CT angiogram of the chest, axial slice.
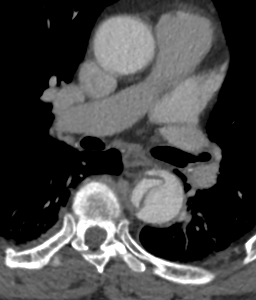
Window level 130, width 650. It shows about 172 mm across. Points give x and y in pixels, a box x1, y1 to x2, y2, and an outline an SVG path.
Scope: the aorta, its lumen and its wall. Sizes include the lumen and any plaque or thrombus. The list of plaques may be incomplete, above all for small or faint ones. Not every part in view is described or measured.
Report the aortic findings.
Ascending aorta x1=96 y1=18 x2=152 y2=72: borderline in width, below aneurysm size; no dissection or stenosis, 39 x 36 mm.
Descending aorta x1=131 y1=171 x2=181 y2=223: dissection, diameter about 35 mm. True lumen: outline M144 179L158 180L160 182L148 187L143 192L138 200L137 206L132 201L133 191Z, on the right anterior side. False lumen: outline M162 172L175 179L176 191L181 190L180 193H176L181 197L180 207L167 220L148 221L137 214L146 205L150 192L159 190V187L166 182L161 175Z, on the left posterior side, near 250 HU. Non-calcified wall material: outline M156 171L161 173L159 175L164 178L165 182L160 185L158 189L153 188L149 192L145 200V205L135 214L131 203L132 202L137 207L144 192L162 181L144 178L134 189L133 185L142 174L146 172L152 175L155 174Z, on the right anterior side, about 90 HU.
The ascending aorta is spared here and on the rest of the scan: Stanford type B.